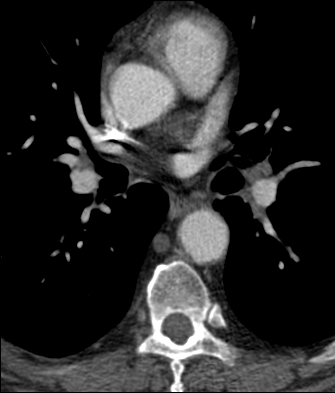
Transverse CT angiogram image through the chest.
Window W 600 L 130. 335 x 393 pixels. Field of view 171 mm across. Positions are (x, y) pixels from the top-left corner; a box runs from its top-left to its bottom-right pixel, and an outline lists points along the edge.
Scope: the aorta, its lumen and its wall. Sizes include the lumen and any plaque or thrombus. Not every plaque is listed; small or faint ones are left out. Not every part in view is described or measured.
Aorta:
Ascending aorta outline (126, 64) (139, 64) (159, 71) (172, 81) (175, 88) (172, 104) (152, 121) (143, 125) (138, 125) (111, 109) (110, 83) (115, 71): single lumen, without aneurysm or stenosis, 34 x 30 mm.
Descending aorta outline (197, 211) (211, 212) (226, 226) (224, 252) (222, 257) (214, 262) (198, 262) (187, 257) (178, 240) (179, 227) (189, 215): single lumen, without aneurysm or stenosis, about 26 mm across. Lumen: about 240 HU.
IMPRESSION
No aneurysm, dissection or stenosis here.